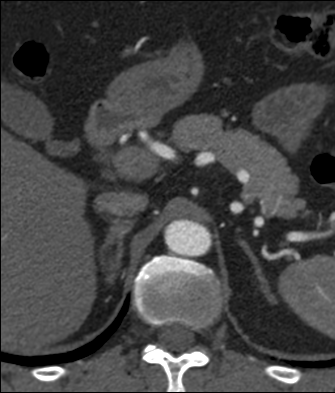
Axial CT angiogram image of the aorta.
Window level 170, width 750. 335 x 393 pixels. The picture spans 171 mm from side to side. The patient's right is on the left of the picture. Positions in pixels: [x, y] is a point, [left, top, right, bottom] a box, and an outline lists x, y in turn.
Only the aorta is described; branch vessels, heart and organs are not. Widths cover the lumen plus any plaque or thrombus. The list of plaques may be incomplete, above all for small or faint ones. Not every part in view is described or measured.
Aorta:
Aorta outline [180, 220, 197, 223, 206, 229, 210, 235, 210, 244, 203, 253, 182, 254, 169, 248, 165, 232, 173, 221]: single lumen, without aneurysm or stenosis, short axis about 18 mm (oblique cut).
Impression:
No aneurysm, dissection or stenosis here.